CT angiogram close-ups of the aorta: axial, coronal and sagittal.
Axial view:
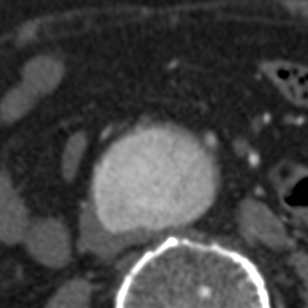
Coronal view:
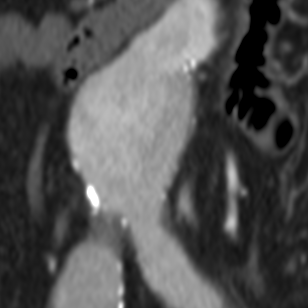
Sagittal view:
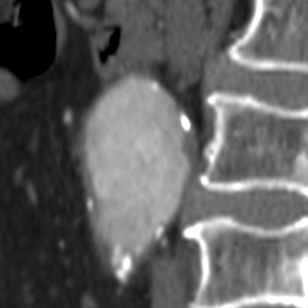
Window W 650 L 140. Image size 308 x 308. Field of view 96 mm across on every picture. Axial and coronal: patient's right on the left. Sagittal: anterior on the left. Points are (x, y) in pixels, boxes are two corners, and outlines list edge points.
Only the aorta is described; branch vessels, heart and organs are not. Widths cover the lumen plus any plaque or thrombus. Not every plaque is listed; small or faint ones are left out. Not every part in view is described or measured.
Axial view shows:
Abdominal aorta outline (151, 128) (188, 138) (202, 150) (210, 162) (208, 203) (178, 231) (167, 236) (133, 236) (124, 231) (111, 231) (98, 216) (96, 168) (115, 143): aneurysm, diameter about 36 mm. Contrast-filled lumen: about 240 HU. Non-calcified plaque or thrombus: (136, 232), on the posterior side; (171, 230), on the posterior side.
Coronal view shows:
Abdominal aorta outline (177, 0) (214, 0) (218, 12) (220, 21) (214, 24) (216, 45) (197, 64) (196, 70) (187, 62) (166, 14): single lumen, without aneurysm or stenosis, cut off-center by this plane. Wall calcification: (193, 63).
Abdominal aorta outline (165, 14) (193, 67) (186, 120) (195, 125) (184, 128) (175, 173) (163, 191) (159, 218) (169, 219) (167, 225) (120, 226) (114, 221) (117, 215) (93, 210) (87, 184) (72, 165) (68, 128) (83, 87): aneurysm, greatest width here about 35 mm. Wall calcification: (91, 193).
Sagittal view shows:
Abdominal aorta outline (127, 78) (157, 83) (188, 120) (196, 147) (196, 165) (181, 184) (171, 216) (162, 223) (162, 237) (153, 237) (144, 253) (110, 253) (105, 248) (109, 242) (97, 237) (99, 215) (88, 213) (88, 203) (97, 196) (86, 165) (88, 119) (107, 92): aneurysmal, up to about 33 mm wide on this picture. Non-calcified plaque or thrombus: (189, 150). Wall calcification: (154, 86); (159, 230); (185, 123).
IMPRESSION
Aneurysm of the abdominal aorta. Calcified and non-calcified wall material.